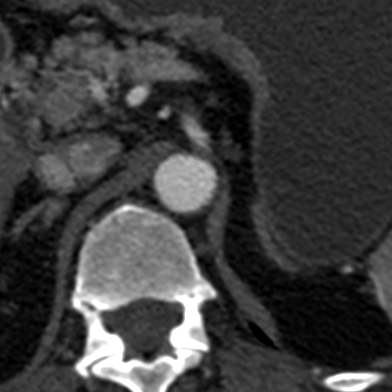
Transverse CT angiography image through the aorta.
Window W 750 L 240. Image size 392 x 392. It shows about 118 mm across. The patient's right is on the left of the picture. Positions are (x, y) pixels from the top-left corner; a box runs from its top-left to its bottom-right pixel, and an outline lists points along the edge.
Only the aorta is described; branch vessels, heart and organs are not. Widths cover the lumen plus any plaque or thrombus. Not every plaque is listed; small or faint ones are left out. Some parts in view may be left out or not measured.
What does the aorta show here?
Aorta: (156, 156)-(215, 211)
- finding: unremarkable
- size: diameter about 18 mm